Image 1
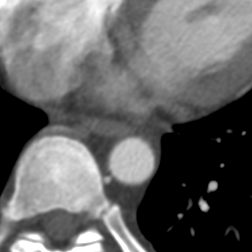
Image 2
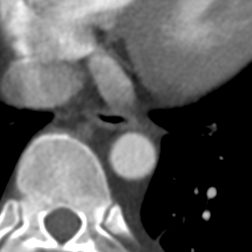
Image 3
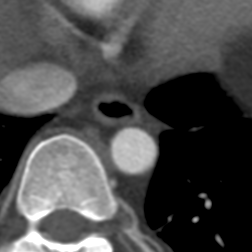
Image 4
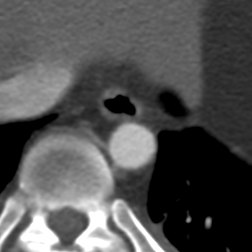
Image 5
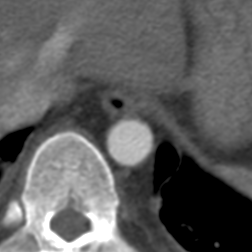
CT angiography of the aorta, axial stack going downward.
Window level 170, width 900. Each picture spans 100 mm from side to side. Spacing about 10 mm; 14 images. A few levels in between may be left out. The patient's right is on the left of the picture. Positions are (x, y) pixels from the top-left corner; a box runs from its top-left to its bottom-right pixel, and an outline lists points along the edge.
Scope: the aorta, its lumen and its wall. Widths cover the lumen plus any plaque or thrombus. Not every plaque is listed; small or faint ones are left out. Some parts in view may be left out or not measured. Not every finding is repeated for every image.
Image 4. Descending thoracic aorta (109, 124)-(154, 167): single lumen, without aneurysm or stenosis, diameter about 18 mm.
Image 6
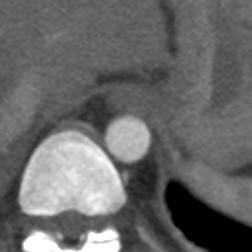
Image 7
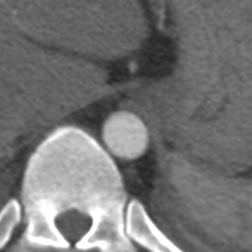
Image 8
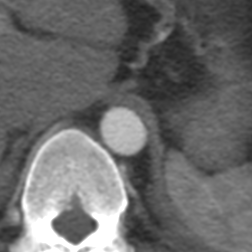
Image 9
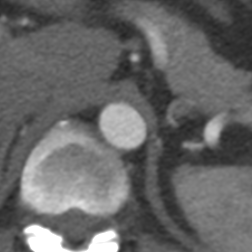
Image 6. Descending thoracic aorta (107, 118)-(149, 160): not aneurysmal, dissected or narrowed, measuring 17 by 17 mm.
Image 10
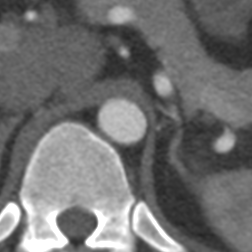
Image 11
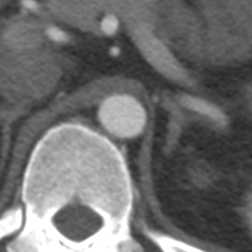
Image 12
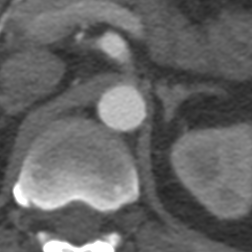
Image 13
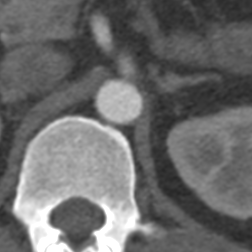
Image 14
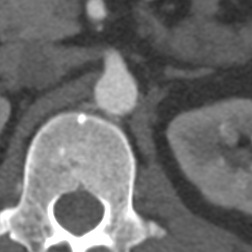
Image 13. Aorta (97, 82)-(140, 122): not aneurysmal, dissected or narrowed, about 17 mm across.
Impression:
No aneurysm, dissection or stenosis on these images.